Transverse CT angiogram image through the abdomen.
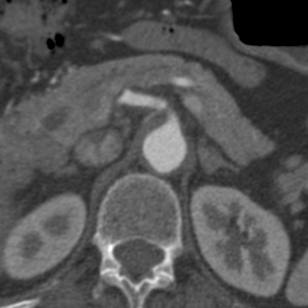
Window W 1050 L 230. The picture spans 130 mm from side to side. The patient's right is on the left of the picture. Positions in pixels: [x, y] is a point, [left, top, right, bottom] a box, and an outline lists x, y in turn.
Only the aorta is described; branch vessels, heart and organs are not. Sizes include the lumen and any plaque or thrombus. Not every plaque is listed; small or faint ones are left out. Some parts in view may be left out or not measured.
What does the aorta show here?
Abdominal aorta: [143, 125, 185, 171]
- finding: no aneurysm, dissection or stenosis
- size: 20 x 18 mm